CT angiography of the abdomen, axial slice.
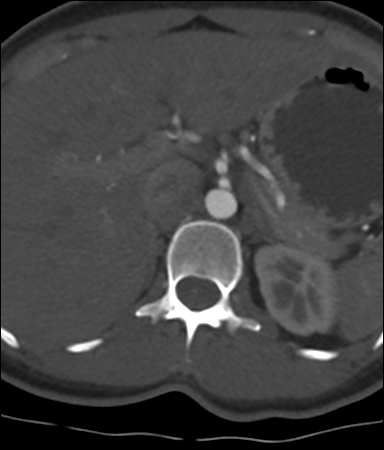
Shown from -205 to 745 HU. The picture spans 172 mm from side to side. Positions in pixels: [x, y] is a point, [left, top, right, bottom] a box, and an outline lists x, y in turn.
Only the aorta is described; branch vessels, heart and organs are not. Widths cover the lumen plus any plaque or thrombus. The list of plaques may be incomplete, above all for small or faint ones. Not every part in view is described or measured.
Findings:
Abdominal aorta [207, 192, 234, 215]: normal, measuring 13 by 11 mm.
Impression:
Normal aorta here.